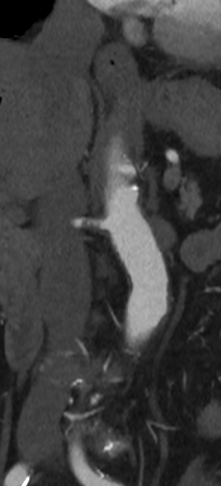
CT angiography of the abdomen, coronal view.
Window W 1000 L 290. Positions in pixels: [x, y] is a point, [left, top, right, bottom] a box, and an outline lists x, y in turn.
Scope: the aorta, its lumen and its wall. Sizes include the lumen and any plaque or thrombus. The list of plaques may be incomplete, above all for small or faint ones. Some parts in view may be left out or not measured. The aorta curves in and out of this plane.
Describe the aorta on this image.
Abdominal aorta outline [116, 142, 135, 171, 131, 178, 138, 187, 138, 208, 145, 212, 161, 245, 171, 286, 163, 321, 140, 344, 141, 355, 124, 348, 122, 317, 131, 285, 98, 221, 105, 208, 105, 154]: not aneurysmal, dissected or narrowed, cut off-center by this plane. Lumen: outline [114, 181, 131, 185, 136, 192, 135, 205, 149, 228, 154, 245, 160, 252, 166, 277, 164, 314, 143, 337, 136, 337, 134, 340, 130, 339, 128, 331, 128, 306, 134, 284, 110, 230, 101, 226, 99, 222, 107, 218, 108, 201]. Wall calcification: [134, 188].